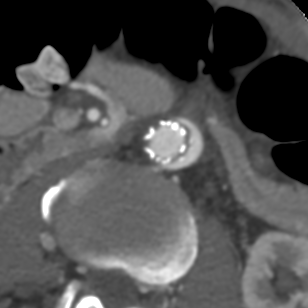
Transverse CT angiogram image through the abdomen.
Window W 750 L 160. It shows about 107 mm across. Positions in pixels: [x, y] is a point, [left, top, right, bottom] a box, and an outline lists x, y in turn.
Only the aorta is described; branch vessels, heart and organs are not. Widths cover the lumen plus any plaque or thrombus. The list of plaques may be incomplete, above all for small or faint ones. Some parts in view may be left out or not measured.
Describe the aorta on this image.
Abdominal aorta [148, 123, 201, 168]: dissection, 19 x 16 mm. True lumen: [167, 142], along the right wall, near 320 HU. False lumen: [195, 148], on the left posterior side, near 330 HU. Very bright spots ring the wall: stent struts or dense calcium.